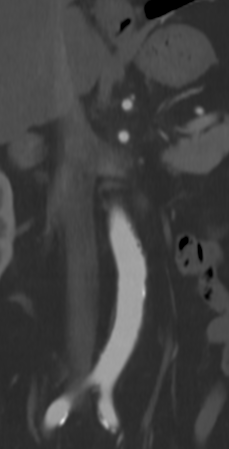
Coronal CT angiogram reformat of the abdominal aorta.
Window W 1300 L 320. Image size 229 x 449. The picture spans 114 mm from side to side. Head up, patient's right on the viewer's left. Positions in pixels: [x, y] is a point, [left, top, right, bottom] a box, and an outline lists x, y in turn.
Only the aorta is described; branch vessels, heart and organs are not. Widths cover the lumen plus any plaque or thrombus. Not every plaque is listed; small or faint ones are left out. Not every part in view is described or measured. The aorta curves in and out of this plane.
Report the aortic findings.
Abdominal aorta outline [114, 207, 127, 209, 136, 224, 137, 238, 146, 252, 143, 257, 146, 288, 137, 340, 111, 387, 114, 407, 99, 411, 100, 392, 93, 383, 87, 383, 87, 379, 111, 335, 115, 320, 118, 270, 105, 230, 107, 209]: single lumen, without aneurysm or stenosis, up to about 15 mm wide on this picture.